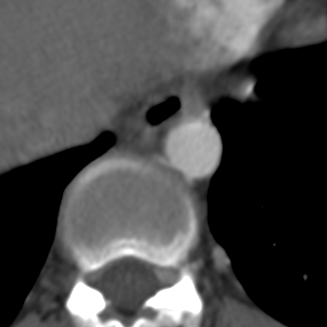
CT angiography of the aorta, axial slice.
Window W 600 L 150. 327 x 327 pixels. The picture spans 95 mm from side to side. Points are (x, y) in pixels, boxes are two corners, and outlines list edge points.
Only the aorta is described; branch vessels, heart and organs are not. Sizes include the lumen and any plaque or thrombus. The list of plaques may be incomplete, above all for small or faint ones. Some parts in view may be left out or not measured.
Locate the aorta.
Outline (191, 119) (203, 119) (220, 143) (215, 166) (203, 175) (186, 175) (168, 161) (170, 133).
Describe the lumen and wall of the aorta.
Lumen: near 260 HU.
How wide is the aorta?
Measuring 17 by 15 mm.
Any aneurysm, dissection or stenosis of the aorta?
Unremarkable.